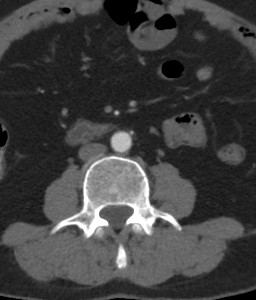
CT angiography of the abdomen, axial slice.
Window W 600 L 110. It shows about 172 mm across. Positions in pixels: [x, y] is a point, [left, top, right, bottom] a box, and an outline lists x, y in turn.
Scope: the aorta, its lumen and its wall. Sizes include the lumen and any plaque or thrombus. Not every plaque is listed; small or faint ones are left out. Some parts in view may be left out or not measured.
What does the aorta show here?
Abdominal aorta [112, 133, 130, 150]: no aneurysm, dissection or stenosis, about 13 mm across. Contrast-filled lumen: about 250 HU.